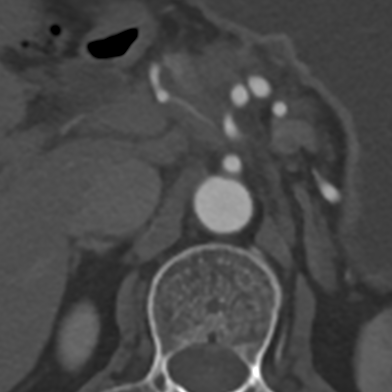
CT angiography of the aorta, axial slice.
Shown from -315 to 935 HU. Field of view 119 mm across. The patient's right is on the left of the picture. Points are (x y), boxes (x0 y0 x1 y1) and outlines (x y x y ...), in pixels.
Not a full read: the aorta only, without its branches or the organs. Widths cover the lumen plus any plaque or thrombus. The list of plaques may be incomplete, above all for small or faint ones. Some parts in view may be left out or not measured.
FINDINGS
Aorta (197 179 249 231): no aneurysm, dissection or stenosis, about 16 mm across.
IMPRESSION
No aneurysm, dissection or stenosis here.